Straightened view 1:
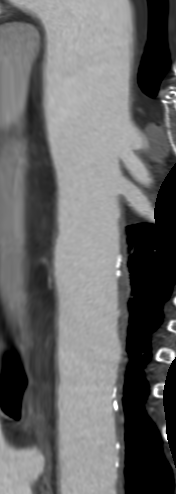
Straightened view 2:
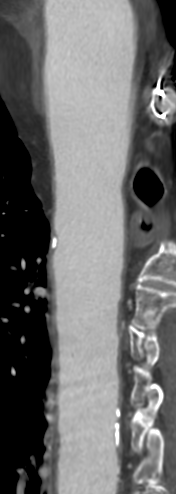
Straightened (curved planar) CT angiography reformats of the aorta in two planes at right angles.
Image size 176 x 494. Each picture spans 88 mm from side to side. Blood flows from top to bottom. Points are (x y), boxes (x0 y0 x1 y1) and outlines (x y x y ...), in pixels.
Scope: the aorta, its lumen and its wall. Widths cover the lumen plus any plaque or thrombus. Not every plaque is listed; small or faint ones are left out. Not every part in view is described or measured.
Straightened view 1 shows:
Aorta from the ascending part to the descending thoracic part (27 0 136 493): mildly dilated in the ascending part and in the arch, up to about 41 mm wide on this picture. Non-calcified plaque or thrombus: (119 288). Calcified plaque: (115 405); (116 464); (117 446); (118 273).
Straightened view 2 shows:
Aorta from the ascending part to the descending thoracic part (45 0 133 493): mildly dilated in the ascending part and in the arch, up to about 43 mm wide on this picture. Calcified plaque: (54 243); (117 434); (118 413).
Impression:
Mild dilatation of the ascending aorta and aortic arch. Atherosclerosis, with calcified plaque and non-calcified plaque or thrombus.